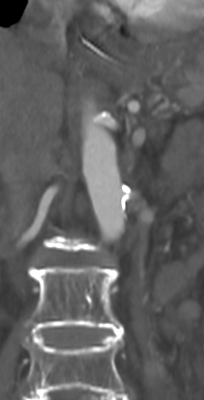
Coronal CT angiography reformat of the abdominal aorta.
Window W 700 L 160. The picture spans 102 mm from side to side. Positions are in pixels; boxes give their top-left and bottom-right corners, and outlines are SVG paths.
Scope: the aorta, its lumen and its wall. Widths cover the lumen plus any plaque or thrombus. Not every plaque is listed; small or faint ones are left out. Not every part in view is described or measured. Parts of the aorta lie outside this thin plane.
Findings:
Abdominal aorta outline M98 112H105L108 115L107 119L111 120H107L100 126L113 144L119 183L127 187V191L123 192L126 197L121 230L114 236L104 234L93 205L84 170V144L87 135L85 128L88 117Z: not aneurysmal, dissected or narrowed, only partly in this plane. Wall calcification: (x=104, y=114); (x=123, y=201); (x=126, y=189).
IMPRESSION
No aneurysm, dissection or stenosis here. Atherosclerosis, with aortic wall calcification.